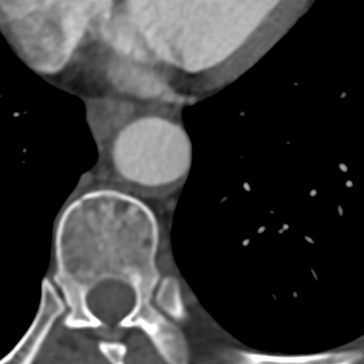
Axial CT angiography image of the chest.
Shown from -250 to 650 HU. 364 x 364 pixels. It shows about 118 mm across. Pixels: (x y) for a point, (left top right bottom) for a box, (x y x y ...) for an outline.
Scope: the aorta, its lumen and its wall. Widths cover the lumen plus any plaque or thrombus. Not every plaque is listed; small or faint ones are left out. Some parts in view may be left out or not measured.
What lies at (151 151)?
Patent lumen of the descending aorta.
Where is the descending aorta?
(114 118 188 184).
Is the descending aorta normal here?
Single lumen, without aneurysm or stenosis.
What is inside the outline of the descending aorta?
Patent lumen: near 340 HU.
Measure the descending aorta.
Measuring 25 by 22 mm.